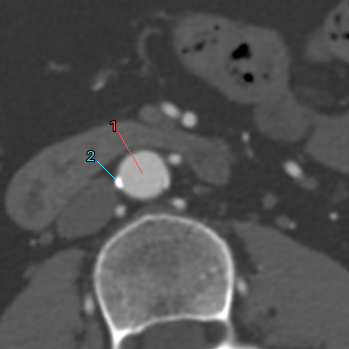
Axial CT angiogram image of the abdomen.
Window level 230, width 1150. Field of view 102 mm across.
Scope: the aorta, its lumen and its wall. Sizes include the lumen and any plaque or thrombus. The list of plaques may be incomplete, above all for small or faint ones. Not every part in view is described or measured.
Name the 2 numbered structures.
1. Contrast-filled lumen of the abdominal aorta.
2. Calcified plaque in the abdominal aorta.
No aneurysm, dissection or stenosis here. Atherosclerosis, with calcified plaque.